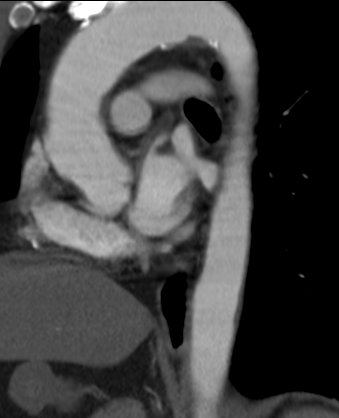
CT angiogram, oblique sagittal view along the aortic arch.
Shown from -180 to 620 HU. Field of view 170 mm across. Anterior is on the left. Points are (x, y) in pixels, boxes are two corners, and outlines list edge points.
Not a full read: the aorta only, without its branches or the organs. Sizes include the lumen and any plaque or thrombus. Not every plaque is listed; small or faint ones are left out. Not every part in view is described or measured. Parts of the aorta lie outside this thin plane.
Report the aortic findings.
[{"segment": "aorta from the ascending part to the descending thoracic part", "location": "outline (128, 1) (222, 3) (240, 22) (251, 46) (247, 94) (240, 96) (233, 75) (222, 71) (226, 58) (217, 56) (203, 36) (189, 34) (174, 46) (154, 46) (125, 67) (98, 103) (104, 133) (131, 176) (63, 176) (44, 150) (52, 78) (85, 13)", "finding": "no dissection or stenosis seen; the true width is hard to judge on this cut", "size": "up to about 31 mm wide on this picture", "non-calcified wall material": "(225, 68)"},
{"segment": "aorta from the descending thoracic part to the diaphragm", "location": "outline (238, 118) (249, 119) (241, 124) (255, 141) (245, 160) (251, 163) (249, 261) (224, 381) (212, 417) (197, 417) (188, 318) (219, 201) (217, 183) (226, 176) (226, 133)", "finding": "not aneurysmal, dissected or narrowed", "size": "up to about 23 mm wide on this picture", "non-calcified wall material": "(221, 186); outline (235, 119) (255, 146) (247, 159) (246, 146) (238, 135) (236, 150) (230, 155) (227, 166) (224, 159) (231, 149) (226, 145) (227, 133) (229, 126) (236, 123); (248, 166)"}]